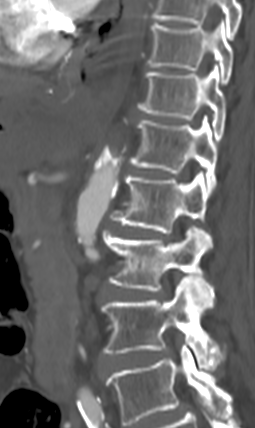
Sagittal CT angiogram reformat of the abdominal aorta.
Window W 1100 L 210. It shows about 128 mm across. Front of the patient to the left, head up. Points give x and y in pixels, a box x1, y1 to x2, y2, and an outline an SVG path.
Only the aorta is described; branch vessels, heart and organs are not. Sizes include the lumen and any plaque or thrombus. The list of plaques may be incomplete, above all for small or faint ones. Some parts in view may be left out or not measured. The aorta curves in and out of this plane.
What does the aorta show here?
Abdominal aorta outline M105 149H110L114 156H123L125 159L115 176L120 181L119 188L114 197L107 202L92 233L94 237L81 240L80 233L75 227L79 201L82 193L90 185L94 175V164Z: single lumen, without aneurysm or stenosis, only partly in this plane. Patent lumen: outline M110 162L118 171L111 197L92 235L85 240L80 237L76 222L79 201L82 193L90 185L94 174Z. Calcified plaque: (x=107, y=153); (x=114, y=190).